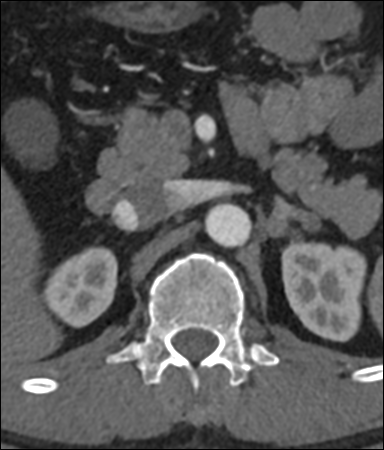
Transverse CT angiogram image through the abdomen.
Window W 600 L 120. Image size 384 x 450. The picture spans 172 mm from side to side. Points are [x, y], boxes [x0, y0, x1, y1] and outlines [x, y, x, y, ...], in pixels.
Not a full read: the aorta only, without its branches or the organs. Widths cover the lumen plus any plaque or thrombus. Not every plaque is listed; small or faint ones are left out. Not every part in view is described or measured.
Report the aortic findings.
[{"segment": "abdominal aorta", "location": "[207, 206, 248, 245]", "finding": "no aneurysm, dissection or stenosis", "size": "diameter about 18 mm", "patent lumen": "about 260 HU"}]